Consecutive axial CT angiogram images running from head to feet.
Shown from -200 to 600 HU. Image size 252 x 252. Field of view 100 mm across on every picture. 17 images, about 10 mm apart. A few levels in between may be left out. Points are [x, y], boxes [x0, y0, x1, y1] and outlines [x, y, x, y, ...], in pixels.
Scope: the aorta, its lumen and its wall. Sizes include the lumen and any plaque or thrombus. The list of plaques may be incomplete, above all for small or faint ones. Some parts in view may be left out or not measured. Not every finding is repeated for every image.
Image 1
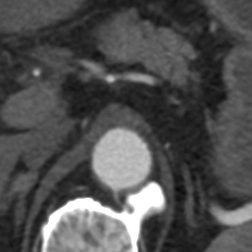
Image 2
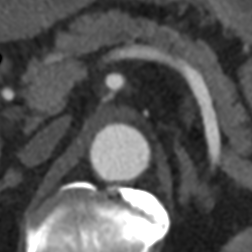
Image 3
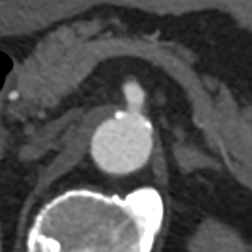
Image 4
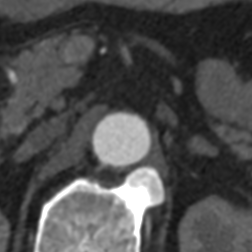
Image 3. Aorta [92, 109, 152, 172]: single lumen, without aneurysm or stenosis, diameter about 25 mm. Calcified plaque: [119, 115], along the anterior wall; [147, 124], on the left anterior side.
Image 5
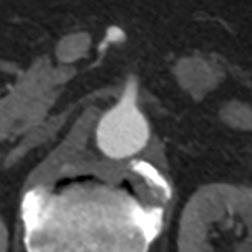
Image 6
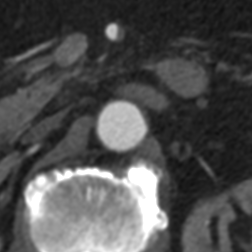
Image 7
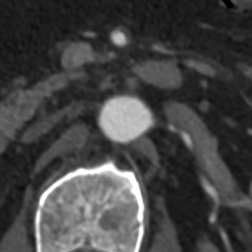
Image 6. Abdominal aorta [97, 101, 145, 149]: no aneurysm, dissection or stenosis, 20 x 19 mm.
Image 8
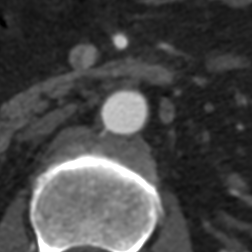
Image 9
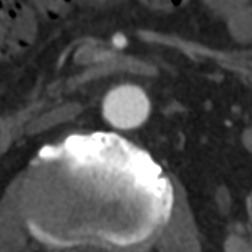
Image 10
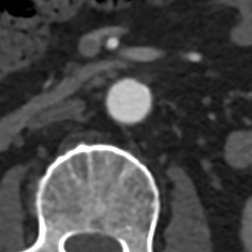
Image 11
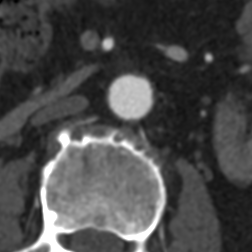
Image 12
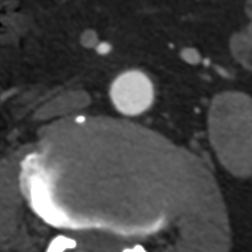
Image 8. Abdominal aorta [102, 91, 145, 133]: not aneurysmal, dissected or narrowed, diameter about 18 mm.
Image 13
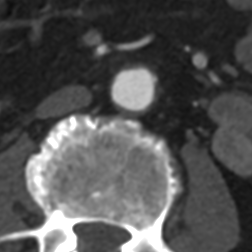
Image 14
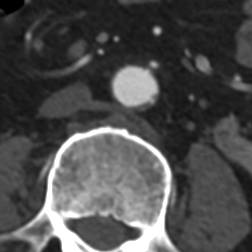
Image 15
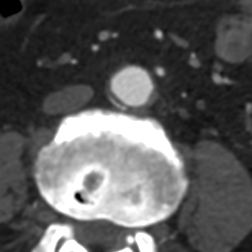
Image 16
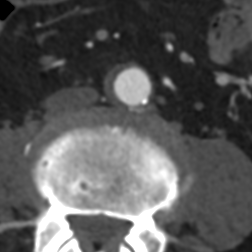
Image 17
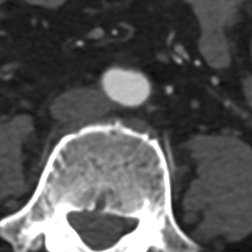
Image 14. Abdominal aorta [112, 67, 159, 110]: no aneurysm, dissection or stenosis, measuring 19 by 16 mm. Non-calcified wall material: [144, 106], on the left posterior side.
Summary:
No aneurysm, dissection or stenosis on these images. Atherosclerosis, with calcified and non-calcified wall material.